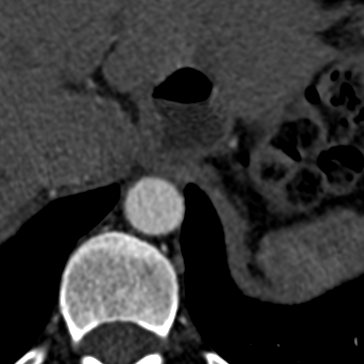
Transverse CT angiogram image through the aorta.
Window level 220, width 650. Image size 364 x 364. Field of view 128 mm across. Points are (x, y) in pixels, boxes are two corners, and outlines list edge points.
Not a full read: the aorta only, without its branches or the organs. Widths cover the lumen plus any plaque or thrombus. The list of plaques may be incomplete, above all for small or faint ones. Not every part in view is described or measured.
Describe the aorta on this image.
Aorta: outline (142, 180) (161, 180) (181, 198) (181, 218) (173, 228) (163, 232) (144, 232) (130, 220) (126, 199)
- finding: not aneurysmal, dissected or narrowed
- size: diameter about 19 mm
- lumen: near 310 HU